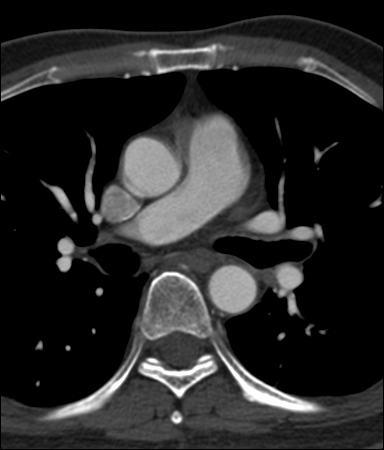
CT angiogram of the chest, axial slice.
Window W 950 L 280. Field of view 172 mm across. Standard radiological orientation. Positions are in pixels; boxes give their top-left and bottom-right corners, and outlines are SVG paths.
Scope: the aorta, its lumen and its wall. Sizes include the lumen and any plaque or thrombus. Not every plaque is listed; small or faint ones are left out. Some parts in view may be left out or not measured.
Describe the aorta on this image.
Ascending aorta x1=125 y1=138 x2=179 y2=195: single lumen, without aneurysm or stenosis, about 25 mm across.
Descending thoracic aorta x1=210 y1=266 x2=255 y2=311: no aneurysm, dissection or stenosis, about 21 mm across. Contrast-filled lumen: near 430 HU.